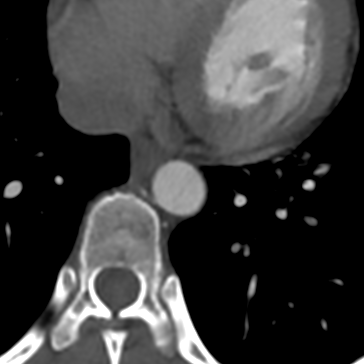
Axial CT angiogram image of the aorta.
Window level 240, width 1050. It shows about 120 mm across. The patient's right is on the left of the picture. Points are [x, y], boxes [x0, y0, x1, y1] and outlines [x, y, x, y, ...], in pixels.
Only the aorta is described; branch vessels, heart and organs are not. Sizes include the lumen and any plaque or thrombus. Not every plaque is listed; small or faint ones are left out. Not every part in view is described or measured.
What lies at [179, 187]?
Lumen of the aorta.
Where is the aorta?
Outline [171, 163, 185, 163, 202, 178, 202, 195, 188, 211, 169, 209, 158, 200, 156, 178].
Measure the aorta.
16 x 15 mm.
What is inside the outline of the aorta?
Lumen: near 370 HU.
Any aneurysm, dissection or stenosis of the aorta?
Unremarkable.